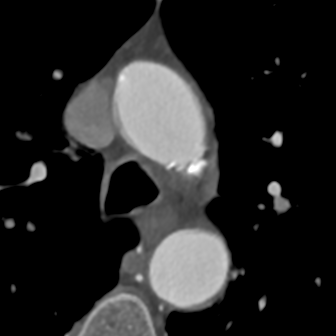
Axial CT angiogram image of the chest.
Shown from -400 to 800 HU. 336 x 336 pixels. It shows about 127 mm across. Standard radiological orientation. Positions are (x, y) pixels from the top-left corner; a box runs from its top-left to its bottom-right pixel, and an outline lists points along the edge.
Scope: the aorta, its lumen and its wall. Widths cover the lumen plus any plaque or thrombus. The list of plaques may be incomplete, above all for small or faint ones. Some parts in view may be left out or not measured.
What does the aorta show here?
Ascending aorta outline (135, 60) (166, 65) (198, 97) (205, 121) (207, 158) (207, 166) (198, 176) (183, 176) (142, 155) (114, 125) (112, 96) (117, 75) (125, 65): no dissection or stenosis seen; the true width is hard to judge on this cut, short axis about 31 mm (oblique cut). Calcified plaque: (172, 164), on the posterior side; (191, 169), on the left posterior side.
Descending thoracic aorta outline (180, 229) (203, 229) (217, 234) (228, 254) (228, 276) (223, 287) (203, 305) (194, 308) (171, 305) (149, 284) (149, 260) (156, 246) (168, 234): wider than usual, 32 x 29 mm.